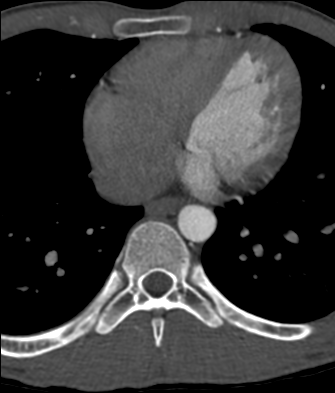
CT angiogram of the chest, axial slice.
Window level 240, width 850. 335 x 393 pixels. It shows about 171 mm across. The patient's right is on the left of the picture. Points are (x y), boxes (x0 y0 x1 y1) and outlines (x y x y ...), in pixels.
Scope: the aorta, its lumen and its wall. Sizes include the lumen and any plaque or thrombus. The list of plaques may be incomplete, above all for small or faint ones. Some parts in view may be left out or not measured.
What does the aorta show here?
Descending aorta: (178 206 215 240)
- finding: unremarkable
- size: 20 x 18 mm